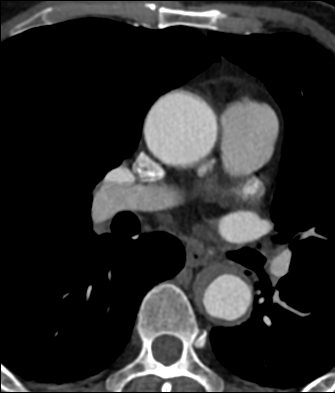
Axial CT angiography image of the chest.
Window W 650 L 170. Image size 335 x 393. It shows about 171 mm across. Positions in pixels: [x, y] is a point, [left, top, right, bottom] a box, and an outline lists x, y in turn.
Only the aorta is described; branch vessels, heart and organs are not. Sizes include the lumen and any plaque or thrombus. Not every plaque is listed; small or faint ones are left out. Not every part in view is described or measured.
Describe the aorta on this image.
Ascending aorta outline [172, 92, 193, 94, 202, 100, 215, 115, 214, 143, 205, 156, 192, 164, 165, 163, 149, 149, 145, 140, 144, 126, 149, 112, 161, 97]: borderline calibre; not dissected or narrowed, about 38 mm across.
Descending aorta outline [210, 263, 231, 263, 248, 280, 251, 309, 247, 316, 230, 325, 217, 325, 208, 320, 199, 311, 195, 300, 197, 275]: non-enhancing thickening of the wall, 34 x 29 mm. Contrast-filled lumen: outline [224, 274, 237, 276, 248, 286, 251, 293, 251, 300, 244, 313, 231, 320, 212, 316, 207, 312, 203, 303, 204, 293, 208, 286], 60% of the cross-section, about 310 HU. Wall thickening: [208, 274], along the right anterior wall, about 60 HU.